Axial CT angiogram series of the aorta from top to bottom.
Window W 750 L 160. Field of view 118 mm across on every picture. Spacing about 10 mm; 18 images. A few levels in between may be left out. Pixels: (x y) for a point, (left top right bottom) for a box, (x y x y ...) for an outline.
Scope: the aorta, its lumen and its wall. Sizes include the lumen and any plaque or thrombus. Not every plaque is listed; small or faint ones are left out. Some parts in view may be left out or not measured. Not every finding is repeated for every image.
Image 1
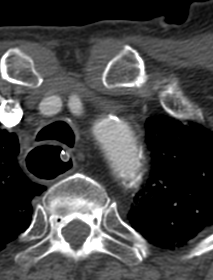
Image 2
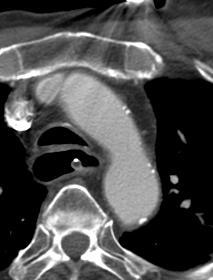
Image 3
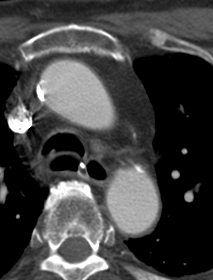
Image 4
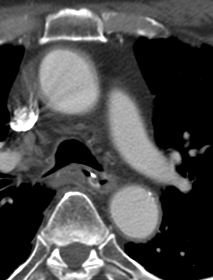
Image 1. Aortic arch (91 113 148 187): single lumen, without aneurysm or stenosis, cut lengthwise, about 22 mm wide. Patent lumen: (120 144). Non-calcified wall material: (109 163); (145 168). Calcified plaque: (114 118).
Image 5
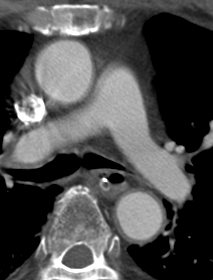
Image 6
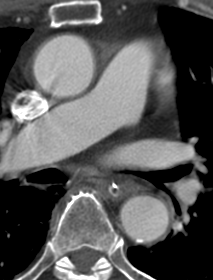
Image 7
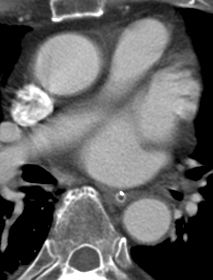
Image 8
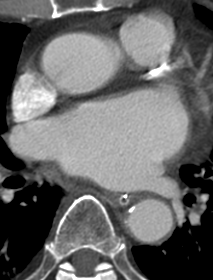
Image 5. Ascending aorta (35 40 91 102): single lumen, without aneurysm or stenosis, diameter about 34 mm. Descending aorta (112 189 165 242): no aneurysm, dissection or stenosis, diameter about 30 mm. Patent lumen: (140 216). Non-calcified wall material: (116 224), on the right side; (157 199), on the left anterior side.
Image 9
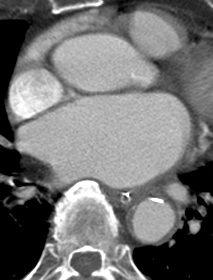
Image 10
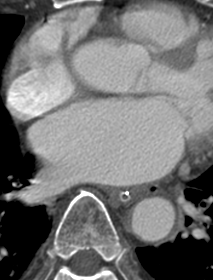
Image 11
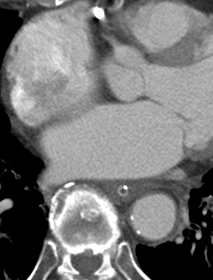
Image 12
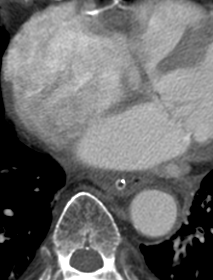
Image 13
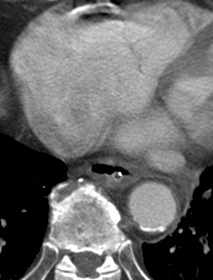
Image 9. Descending aorta (126 194 177 245): not aneurysmal, dissected or narrowed, about 29 mm across. Patent lumen: (152 221). Non-calcified wall material: (129 215), along the right wall; (166 237), along the left posterior wall. Calcified plaque: (157 200), on the anterior side.
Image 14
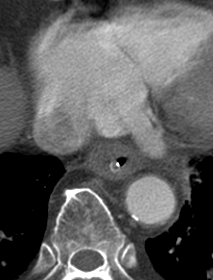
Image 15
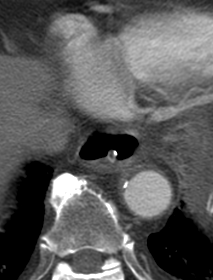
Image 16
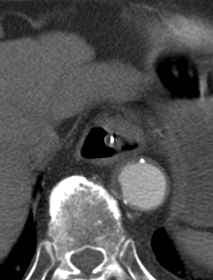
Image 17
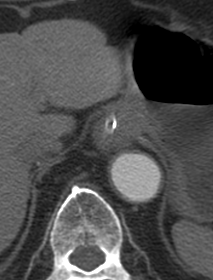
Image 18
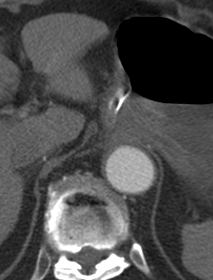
Image 18. Aorta (103 143 155 195): mildly dilated, measuring 30 by 29 mm. Patent lumen: (129 170). Non-calcified wall material: (143 150), on the left anterior side.
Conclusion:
Mild dilatation of the descending aorta, seen from images 3 to 18. Borderline calibre of the proximal ascending aorta, seen on image 7. No dissection or stenosis on these images. Atherosclerosis, with calcified and non-calcified wall material.